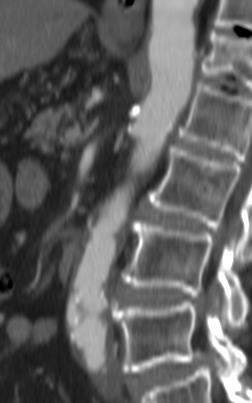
Sagittal CT angiogram reformat of the abdominal aorta.
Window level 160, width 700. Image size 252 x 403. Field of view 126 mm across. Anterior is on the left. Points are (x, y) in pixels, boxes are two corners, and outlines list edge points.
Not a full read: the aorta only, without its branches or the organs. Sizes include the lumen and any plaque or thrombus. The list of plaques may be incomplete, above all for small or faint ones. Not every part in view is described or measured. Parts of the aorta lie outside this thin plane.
FINDINGS
Aorta from the descending thoracic part to the abdominal part outline (151, 0) (203, 0) (196, 37) (198, 64) (191, 76) (187, 99) (175, 117) (175, 132) (148, 166) (134, 168) (135, 137) (128, 128) (129, 123) (135, 122) (131, 114) (134, 106) (145, 100) (152, 87) (152, 76) (147, 75) (143, 51): single lumen, without aneurysm or stenosis, greatest width here about 27 mm. Non-calcified plaque or thrombus: (146, 58); (196, 14); (196, 61). Wall calcification: (135, 110).
Abdominal aorta outline (123, 189) (138, 192) (127, 214) (124, 242) (117, 246) (109, 286) (112, 292) (108, 296) (111, 301) (107, 317) (111, 334) (105, 336) (115, 354) (118, 379) (91, 380) (84, 370) (80, 370) (80, 364) (71, 354) (67, 297) (90, 216) (113, 191): not aneurysmal, dissected or narrowed, greatest width here about 21 mm. Patent lumen: outline (124, 189) (126, 213) (113, 233) (115, 252) (99, 289) (99, 296) (107, 301) (98, 314) (105, 325) (104, 362) (91, 370) (84, 350) (70, 337) (73, 328) (67, 307) (72, 294) (76, 302) (79, 298) (74, 281) (91, 229) (116, 193). Non-calcified plaque or thrombus: outline (113, 191) (115, 195) (103, 209) (98, 222) (93, 227) (92, 219) (96, 209); outline (106, 338) (115, 354) (118, 379) (91, 380) (88, 371) (81, 370) (71, 354) (69, 343) (74, 342) (83, 350) (89, 370) (101, 368) (106, 372); outline (122, 223) (127, 226) (124, 231) (124, 242) (122, 245) (117, 245) (114, 234).
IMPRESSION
No aneurysm, dissection or stenosis here. Atherosclerosis, with calcified and non-calcified wall material.